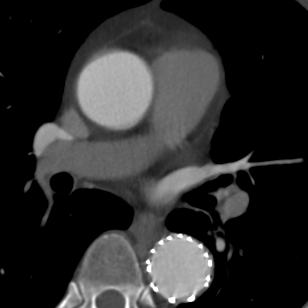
Transverse CT angiogram image through the chest.
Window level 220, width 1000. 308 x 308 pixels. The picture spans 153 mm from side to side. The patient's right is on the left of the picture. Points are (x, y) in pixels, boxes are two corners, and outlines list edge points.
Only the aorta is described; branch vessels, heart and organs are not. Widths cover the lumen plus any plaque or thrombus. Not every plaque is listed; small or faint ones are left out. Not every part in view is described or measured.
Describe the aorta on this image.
Ascending aorta (77, 51)-(153, 127): borderline calibre; not dissected or narrowed, about 38 mm across. Lumen: near 390 HU.
Descending aorta (152, 240)-(206, 294): not aneurysmal, dissected or narrowed, 28 x 27 mm. Very bright spots ring the wall: stent struts or dense calcium.